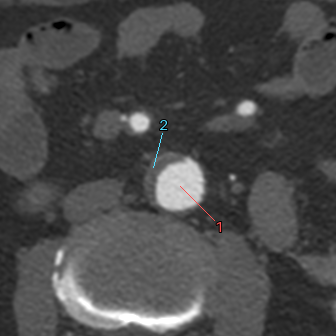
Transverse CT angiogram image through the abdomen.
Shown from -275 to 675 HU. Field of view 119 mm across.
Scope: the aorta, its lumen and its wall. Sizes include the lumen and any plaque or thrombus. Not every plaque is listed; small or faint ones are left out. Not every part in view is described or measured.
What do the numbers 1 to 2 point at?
1. Patent lumen of the abdominal aorta.
2. Non-calcified wall material in the abdominal aorta.
No aneurysm, dissection or stenosis here. Non-calcified plaque or thrombus.